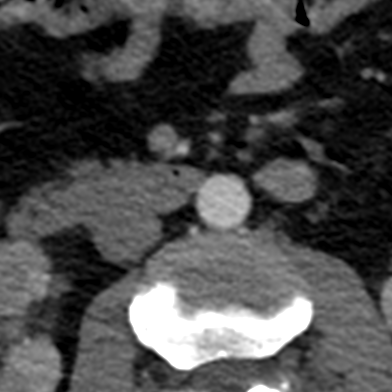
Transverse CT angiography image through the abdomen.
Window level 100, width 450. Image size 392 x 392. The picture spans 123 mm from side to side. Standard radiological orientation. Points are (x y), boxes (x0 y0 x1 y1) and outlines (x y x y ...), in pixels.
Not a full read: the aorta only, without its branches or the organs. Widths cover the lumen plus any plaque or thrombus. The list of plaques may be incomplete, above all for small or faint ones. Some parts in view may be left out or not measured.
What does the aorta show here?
Abdominal aorta: (198 175 249 228)
- finding: no aneurysm, dissection or stenosis
- size: measuring 18 by 16 mm